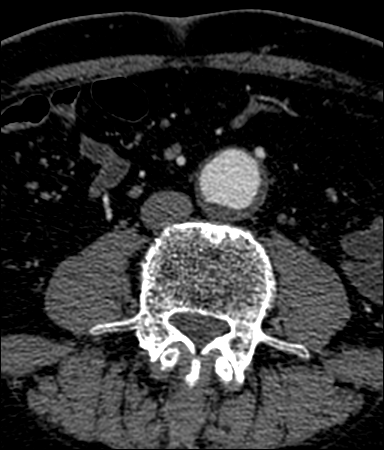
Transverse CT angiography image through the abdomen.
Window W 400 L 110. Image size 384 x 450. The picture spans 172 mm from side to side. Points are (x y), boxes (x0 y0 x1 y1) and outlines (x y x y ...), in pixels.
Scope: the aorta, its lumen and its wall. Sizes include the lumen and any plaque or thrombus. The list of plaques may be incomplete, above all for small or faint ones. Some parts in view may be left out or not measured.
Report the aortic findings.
Abdominal aorta: (195 150 267 222)
- finding: aneurysmal
- size: about 32 mm across
- patent lumen: outline (225 150 240 150 257 162 260 179 257 191 251 203 239 209 207 201 200 185 204 167)
- non-calcified plaque or thrombus: (223 213), on the posterior side